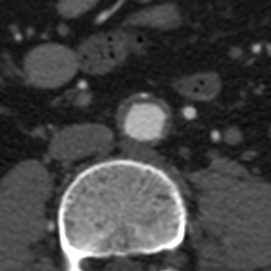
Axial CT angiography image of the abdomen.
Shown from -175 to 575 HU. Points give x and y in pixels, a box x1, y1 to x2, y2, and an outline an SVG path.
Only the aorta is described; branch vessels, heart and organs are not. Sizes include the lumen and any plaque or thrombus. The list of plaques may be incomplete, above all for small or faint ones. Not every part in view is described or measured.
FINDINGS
Abdominal aorta x1=120 y1=91 x2=167 y2=143: no aneurysm, dissection or stenosis. Lumen: outline M139 105H153L164 114L158 136L139 139L127 132V117Z, near 340 HU. Non-calcified plaque or thrombus: outline M134 96L157 98L164 107L160 109L153 104L132 102L126 122L121 125L120 110Z, along the right anterior wall, near 60 HU.
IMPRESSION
No aneurysm, dissection or stenosis here. Atherosclerosis, with non-calcified plaque or thrombus.